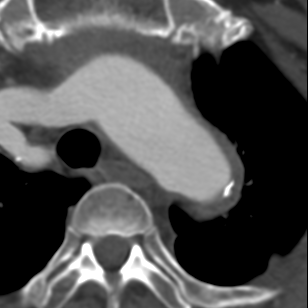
Axial CT angiogram image of the upper chest.
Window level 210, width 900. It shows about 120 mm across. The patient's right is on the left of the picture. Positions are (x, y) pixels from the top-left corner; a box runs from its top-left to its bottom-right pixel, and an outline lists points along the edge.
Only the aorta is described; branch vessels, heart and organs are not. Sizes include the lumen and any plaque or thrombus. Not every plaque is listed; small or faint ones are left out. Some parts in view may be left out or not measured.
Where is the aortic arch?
Outline (100, 55) (119, 55) (142, 64) (156, 74) (180, 100) (190, 102) (205, 120) (225, 135) (242, 162) (240, 193) (231, 209) (205, 219) (186, 214) (174, 195) (147, 169) (131, 159) (95, 121) (62, 121) (62, 105) (74, 76) (91, 59).
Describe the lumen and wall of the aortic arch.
Contrast-filled lumen: about 370 HU. Non-calcified wall material: (224, 201), near 60 HU. Wall calcification: (227, 189).
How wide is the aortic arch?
Seen along its length, about 30 mm in width.
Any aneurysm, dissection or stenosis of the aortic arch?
Single lumen, without aneurysm or stenosis.